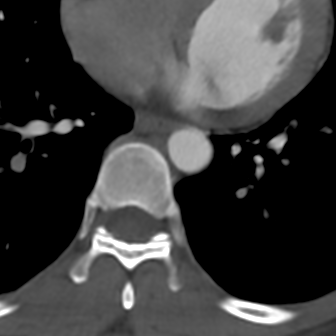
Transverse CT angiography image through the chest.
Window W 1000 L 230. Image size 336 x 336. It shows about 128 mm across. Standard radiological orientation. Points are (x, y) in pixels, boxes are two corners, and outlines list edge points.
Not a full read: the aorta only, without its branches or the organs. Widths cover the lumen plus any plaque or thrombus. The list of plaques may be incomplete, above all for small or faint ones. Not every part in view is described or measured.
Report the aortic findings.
Descending aorta (168, 128)-(208, 169): unremarkable, about 16 mm across.